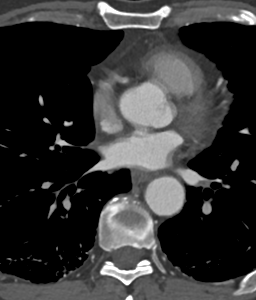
CT angiogram of the chest, axial slice.
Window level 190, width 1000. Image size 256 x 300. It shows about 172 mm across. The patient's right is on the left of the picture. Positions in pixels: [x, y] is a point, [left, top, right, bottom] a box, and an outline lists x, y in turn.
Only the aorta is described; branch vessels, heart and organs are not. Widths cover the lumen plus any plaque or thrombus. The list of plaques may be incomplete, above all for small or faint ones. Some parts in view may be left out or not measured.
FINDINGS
Proximal ascending aorta [127, 103]: no dissection or stenosis seen.
Descending thoracic aorta outline [163, 177, 175, 179, 183, 191, 180, 207, 170, 214, 158, 214, 150, 207, 146, 200, 146, 192, 149, 184, 155, 179]: not aneurysmal, dissected or narrowed, about 26 mm across. Patent lumen: near 370 HU.
Summary:
No aneurysm, dissection or stenosis here.